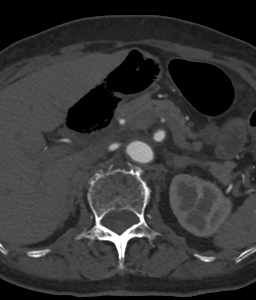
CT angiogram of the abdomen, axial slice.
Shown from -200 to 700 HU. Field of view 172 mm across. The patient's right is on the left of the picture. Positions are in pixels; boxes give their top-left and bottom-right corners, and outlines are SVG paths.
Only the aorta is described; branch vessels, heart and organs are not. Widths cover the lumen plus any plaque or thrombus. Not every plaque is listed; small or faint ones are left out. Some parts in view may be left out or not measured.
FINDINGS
Abdominal aorta x1=128 y1=142 x2=151 y2=161: single lumen, without aneurysm or stenosis, about 12 mm wide, cut at a slant.
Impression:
No aneurysm, dissection or stenosis here.